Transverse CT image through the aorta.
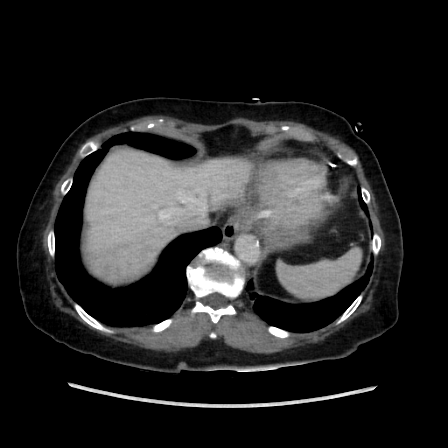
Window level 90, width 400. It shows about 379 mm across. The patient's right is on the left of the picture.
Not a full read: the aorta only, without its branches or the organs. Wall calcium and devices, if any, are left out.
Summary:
This is a venous-phase CT. Attenuation in the aorta is near 160 HU. No aneurysm or dissection.